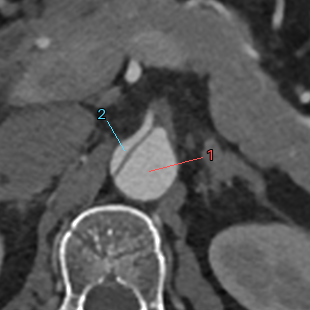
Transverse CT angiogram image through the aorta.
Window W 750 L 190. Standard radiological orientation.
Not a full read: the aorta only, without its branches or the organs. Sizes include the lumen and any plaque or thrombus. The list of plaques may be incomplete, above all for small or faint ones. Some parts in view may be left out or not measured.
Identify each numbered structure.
1. False lumen of the aorta.
2. True lumen of the aorta.
Dissection of the aorta.